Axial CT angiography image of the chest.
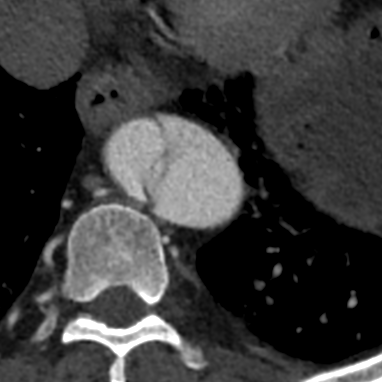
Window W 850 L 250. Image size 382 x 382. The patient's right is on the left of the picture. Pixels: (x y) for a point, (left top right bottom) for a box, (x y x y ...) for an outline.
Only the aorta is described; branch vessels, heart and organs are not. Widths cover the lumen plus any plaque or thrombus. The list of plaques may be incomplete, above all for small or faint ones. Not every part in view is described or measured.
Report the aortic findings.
[{"segment": "descending aorta", "location": "(105 113 242 227)", "finding": "dissection, with two lumens", "true lumen": "outline (159 114 174 115 179 122 157 137 162 164 155 189 149 192 144 186 143 194 136 196 131 190 126 192 110 174 105 162 105 144 122 122 138 118 157 120), along the right anterior wall, about 380 HU", "false lumen": "(198 165), on the left side, near 380 HU"}]